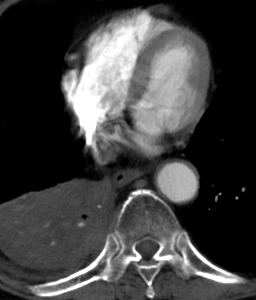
Transverse CT angiography image through the chest.
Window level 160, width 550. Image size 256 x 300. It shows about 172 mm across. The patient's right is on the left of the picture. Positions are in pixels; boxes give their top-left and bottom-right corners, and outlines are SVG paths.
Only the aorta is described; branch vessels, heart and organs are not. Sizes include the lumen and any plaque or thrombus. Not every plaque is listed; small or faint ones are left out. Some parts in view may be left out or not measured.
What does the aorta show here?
Descending aorta: x1=155 y1=159 x2=199 y2=202
- finding: single lumen, without aneurysm or stenosis
- size: diameter about 30 mm
- lumen: outline M173 163L185 165L191 170L196 179V189L192 196L187 199L175 201L167 196L159 186V174L164 167Z, near 270 HU
- non-calcified plaque or thrombus: outline M170 159H184L191 162L198 171L199 182H197L192 170L185 164L173 162L163 167L157 176L156 183L155 174L158 167L163 162Z, along the anterior wall, near 60 HU